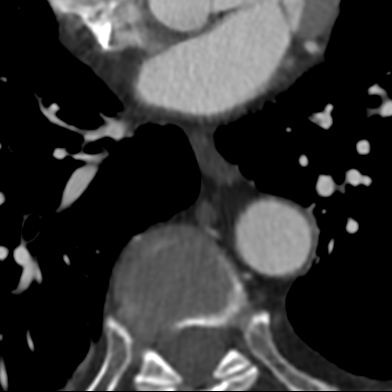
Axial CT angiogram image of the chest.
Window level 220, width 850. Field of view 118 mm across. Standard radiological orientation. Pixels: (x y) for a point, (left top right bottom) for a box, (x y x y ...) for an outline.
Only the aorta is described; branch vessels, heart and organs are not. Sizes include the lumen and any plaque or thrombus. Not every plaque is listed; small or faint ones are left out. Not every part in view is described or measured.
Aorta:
Descending aorta outline (261 200 275 200 295 209 311 230 309 252 290 273 263 273 243 257 238 247 236 227 241 216): no aneurysm, dissection or stenosis, diameter about 22 mm.
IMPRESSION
No aneurysm, dissection or stenosis here.